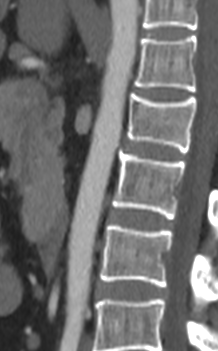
Sagittal CT angiogram reformat of the abdominal aorta.
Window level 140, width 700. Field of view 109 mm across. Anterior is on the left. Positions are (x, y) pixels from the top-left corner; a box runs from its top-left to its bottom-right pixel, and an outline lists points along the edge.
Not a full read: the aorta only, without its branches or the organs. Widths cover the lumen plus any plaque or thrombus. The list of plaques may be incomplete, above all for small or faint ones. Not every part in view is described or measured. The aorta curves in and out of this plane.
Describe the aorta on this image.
Aorta from the descending thoracic part to the abdominal part: outline (113, 0) (135, 0) (137, 5) (133, 55) (123, 82) (118, 138) (111, 152) (111, 165) (107, 169) (92, 235) (80, 324) (77, 331) (68, 331) (73, 224) (97, 135) (94, 127) (105, 102) (106, 77) (114, 45)
- finding: unremarkable
- size: only partly in this plane